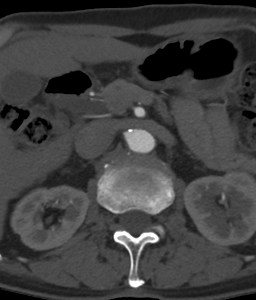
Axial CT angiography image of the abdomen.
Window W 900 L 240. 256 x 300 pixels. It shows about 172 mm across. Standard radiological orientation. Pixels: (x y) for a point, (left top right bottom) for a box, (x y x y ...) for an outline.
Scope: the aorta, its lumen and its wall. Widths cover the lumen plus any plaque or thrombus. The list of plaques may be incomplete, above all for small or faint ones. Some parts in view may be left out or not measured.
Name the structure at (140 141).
Patent lumen of the abdominal aorta.
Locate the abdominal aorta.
(128 129 153 151).
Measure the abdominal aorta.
Measuring 18 by 15 mm.
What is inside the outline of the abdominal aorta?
Patent lumen: near 400 HU.
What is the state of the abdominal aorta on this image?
Not aneurysmal, dissected or narrowed.